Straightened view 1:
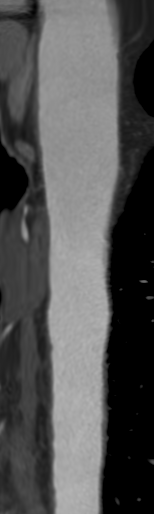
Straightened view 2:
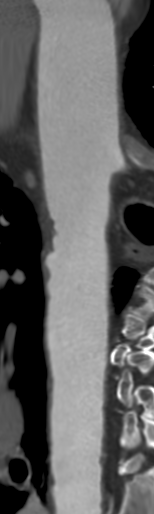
CT angiogram: the aorta straightened along its center line, two perpendicular views.
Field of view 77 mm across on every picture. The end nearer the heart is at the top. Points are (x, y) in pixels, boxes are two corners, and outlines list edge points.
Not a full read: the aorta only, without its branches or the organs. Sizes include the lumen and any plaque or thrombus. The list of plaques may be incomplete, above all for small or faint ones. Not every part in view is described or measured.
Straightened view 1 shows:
Aorta from the ascending part to the descending thoracic part outline (41, 0) (106, 0) (112, 11) (117, 40) (118, 167) (104, 245) (109, 318) (102, 361) (98, 513) (55, 513) (54, 510) (52, 344) (47, 324) (50, 222) (38, 128) (39, 41) (44, 20): mildly dilated in the ascending part, up to about 40 mm wide on this picture.
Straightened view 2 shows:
Aorta from the ascending part to the descending thoracic part outline (33, 0) (106, 0) (114, 23) (117, 136) (125, 168) (109, 179) (104, 228) (108, 321) (100, 513) (56, 513) (51, 491) (53, 377) (46, 335) (47, 278) (42, 266) (46, 247) (41, 234) (50, 211) (38, 125) (41, 19): mild dilatation in the ascending part, up to about 40 mm wide on this picture. Non-calcified wall material: (48, 229).
Impression:
Mild dilatation of the ascending aorta. Non-calcified plaque or thrombus.